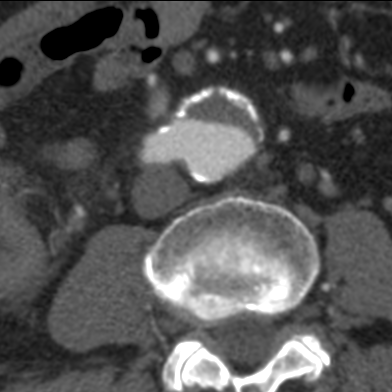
Transverse CT angiogram image through the abdomen.
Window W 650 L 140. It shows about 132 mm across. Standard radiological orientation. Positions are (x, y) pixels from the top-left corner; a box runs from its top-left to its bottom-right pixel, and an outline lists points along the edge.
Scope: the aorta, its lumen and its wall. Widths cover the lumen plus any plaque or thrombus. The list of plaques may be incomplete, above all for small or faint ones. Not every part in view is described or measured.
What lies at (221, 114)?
Non-calcified wall material in the abdominal aorta.
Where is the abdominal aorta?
(144, 89)-(260, 184).
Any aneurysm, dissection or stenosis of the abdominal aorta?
Aneurysm.
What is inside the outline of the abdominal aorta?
Patent lumen: (218, 148), on the left posterior side. Non-calcified wall material: (221, 114), on the left anterior side, near 60 HU. Calcified plaque: (164, 129), along the right wall; (200, 178), on the posterior side; (230, 95), along the anterior wall.
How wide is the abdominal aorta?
38 x 30 mm.